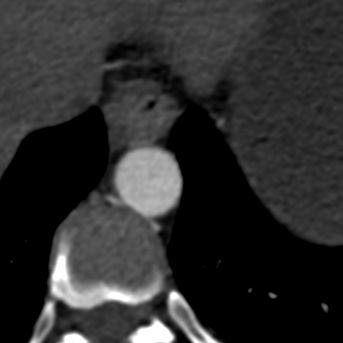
Transverse CT angiogram image through the aorta.
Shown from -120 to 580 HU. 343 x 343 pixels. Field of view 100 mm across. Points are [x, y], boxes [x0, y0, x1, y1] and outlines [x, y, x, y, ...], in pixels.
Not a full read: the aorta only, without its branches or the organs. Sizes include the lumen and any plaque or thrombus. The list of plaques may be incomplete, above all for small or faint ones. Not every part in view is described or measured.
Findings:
Aorta [116, 147, 179, 215]: normal, 20 x 19 mm. Patent lumen: near 340 HU.
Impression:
Normal aorta here.